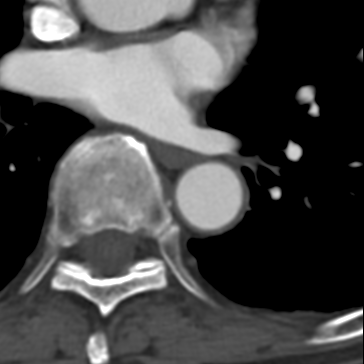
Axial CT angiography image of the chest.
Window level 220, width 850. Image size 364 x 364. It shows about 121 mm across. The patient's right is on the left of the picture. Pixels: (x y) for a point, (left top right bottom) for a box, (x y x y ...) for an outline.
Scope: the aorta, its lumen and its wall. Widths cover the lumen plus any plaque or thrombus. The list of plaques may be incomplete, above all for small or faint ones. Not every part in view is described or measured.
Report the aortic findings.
Descending thoracic aorta: (176 155 250 228)
- finding: single lumen, without aneurysm or stenosis
- size: diameter about 25 mm
- contrast-filled lumen: (209 196), about 410 HU
- non-calcified wall material: (235 169), along the left anterior wall